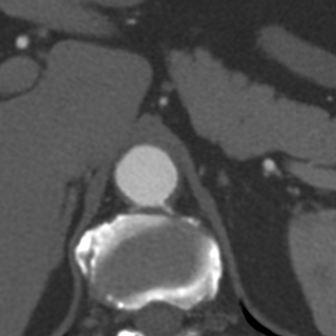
Axial CT angiography image of the aorta.
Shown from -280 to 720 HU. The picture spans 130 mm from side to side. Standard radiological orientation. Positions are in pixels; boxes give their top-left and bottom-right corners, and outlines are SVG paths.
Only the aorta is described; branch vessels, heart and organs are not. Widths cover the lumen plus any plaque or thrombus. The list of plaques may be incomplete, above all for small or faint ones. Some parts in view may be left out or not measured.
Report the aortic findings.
Aorta: x1=116 y1=145 x2=175 y2=205
- finding: not aneurysmal, dissected or narrowed
- size: measuring 24 by 23 mm
- contrast-filled lumen: about 420 HU